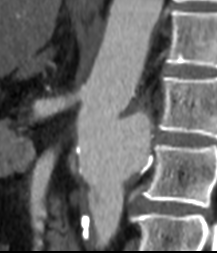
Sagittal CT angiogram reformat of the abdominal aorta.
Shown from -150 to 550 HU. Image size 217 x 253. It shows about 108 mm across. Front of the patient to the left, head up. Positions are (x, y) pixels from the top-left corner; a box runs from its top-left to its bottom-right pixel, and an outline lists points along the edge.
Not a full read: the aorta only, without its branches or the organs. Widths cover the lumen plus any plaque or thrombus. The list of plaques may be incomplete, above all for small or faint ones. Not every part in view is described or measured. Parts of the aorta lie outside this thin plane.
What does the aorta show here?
Descending thoracic aorta: outline (114, 0) (161, 0) (157, 23) (154, 31) (149, 33) (153, 36) (147, 42) (139, 42) (138, 39) (104, 39)
- finding: no aneurysm, dissection or stenosis
- size: only partly in this plane
Aorta from the diaphragm to the abdominal part: (75, 40)-(155, 249)
- finding: aneurysm
- size: only partly in this plane
- non-calcified wall material: outline (84, 185) (89, 185) (91, 188) (88, 193) (88, 206) (92, 212) (90, 215) (82, 214) (79, 207) (80, 200) (83, 198) (81, 193); outline (127, 178) (137, 179) (136, 184) (130, 185) (131, 192) (129, 193) (136, 195) (136, 199) (123, 198) (122, 182); outline (137, 90) (142, 90) (143, 95) (149, 96) (147, 107) (121, 119) (118, 117) (120, 111) (126, 108) (131, 98) (138, 96)
- calcified plaque: (78, 150); (85, 222); (149, 163)